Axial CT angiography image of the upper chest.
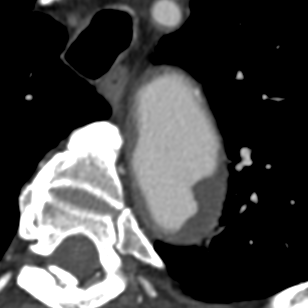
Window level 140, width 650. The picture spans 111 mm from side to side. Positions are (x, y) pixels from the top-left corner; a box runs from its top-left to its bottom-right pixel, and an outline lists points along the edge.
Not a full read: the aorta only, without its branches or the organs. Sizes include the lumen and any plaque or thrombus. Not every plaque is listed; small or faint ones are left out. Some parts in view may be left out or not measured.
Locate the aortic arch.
(135, 78)-(221, 241).
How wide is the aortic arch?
Seen along its length, about 28 mm in width.
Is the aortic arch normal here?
Single lumen, without dissection or stenosis; this cut does not show the true width.
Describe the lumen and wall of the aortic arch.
Patent lumen: outline (161, 78) (174, 78) (190, 92) (191, 100) (214, 138) (212, 169) (188, 186) (195, 210) (177, 227) (166, 227) (157, 220) (135, 168) (142, 127) (140, 96) (150, 84). Non-calcified wall material: outline (214, 169) (221, 179) (214, 225) (202, 237) (192, 241) (171, 241) (159, 235) (148, 222) (146, 211) (150, 209) (154, 218) (166, 228) (177, 228) (196, 211) (189, 186), near 20 HU.